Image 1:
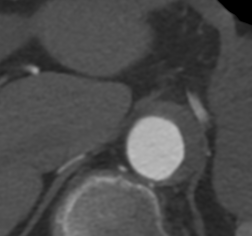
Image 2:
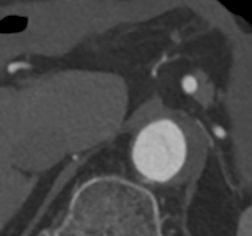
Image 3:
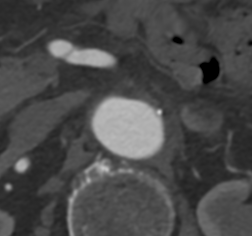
Axial CT angiogram series of the aorta from top to bottom.
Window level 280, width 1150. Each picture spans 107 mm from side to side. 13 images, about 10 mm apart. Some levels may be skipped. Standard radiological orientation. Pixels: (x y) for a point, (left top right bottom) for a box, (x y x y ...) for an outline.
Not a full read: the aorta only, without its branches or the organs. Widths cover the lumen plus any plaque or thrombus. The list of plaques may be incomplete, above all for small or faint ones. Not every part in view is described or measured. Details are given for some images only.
Image 1. Aorta (128 106 204 184): dilated, diameter about 33 mm. Contrast-filled lumen: (155 147), along the right wall. Non-calcified plaque or thrombus: (193 141), on the left side.
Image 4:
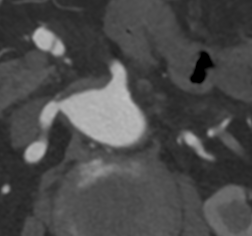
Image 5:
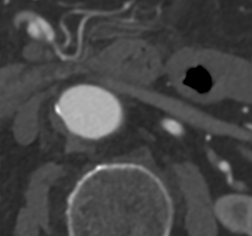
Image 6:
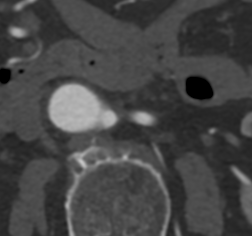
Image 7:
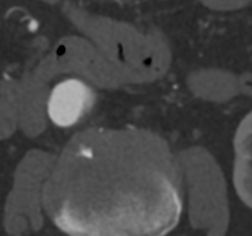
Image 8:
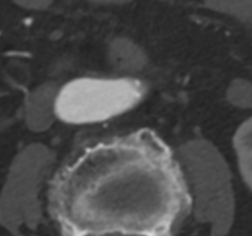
Image 6. Abdominal aorta (48 83 111 131): no aneurysm, dissection or stenosis, short axis about 20 mm (oblique cut).
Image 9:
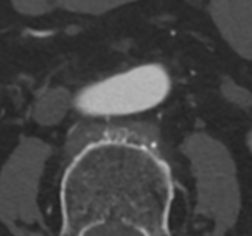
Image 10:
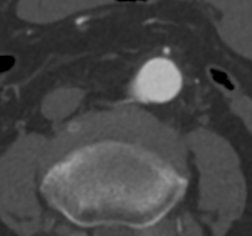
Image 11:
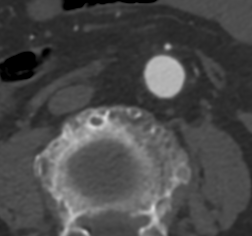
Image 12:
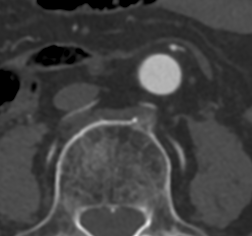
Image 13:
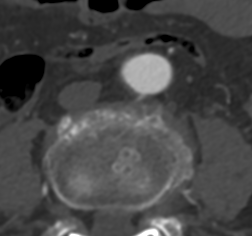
Image 13. Abdominal aorta (123 53 171 93): single lumen, without aneurysm or stenosis, measuring 21 by 17 mm.
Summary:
Dilatation of the aorta, seen on image 1. Mild dilatation of the abdominal aorta, seen on image 3. No dissection or stenosis on these images. Atherosclerosis, with calcified plaque and non-calcified plaque or thrombus.